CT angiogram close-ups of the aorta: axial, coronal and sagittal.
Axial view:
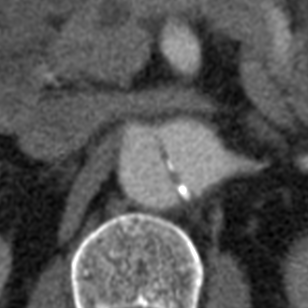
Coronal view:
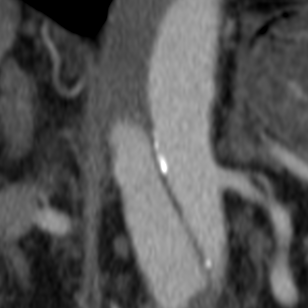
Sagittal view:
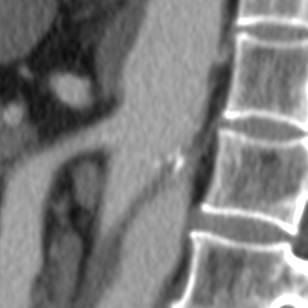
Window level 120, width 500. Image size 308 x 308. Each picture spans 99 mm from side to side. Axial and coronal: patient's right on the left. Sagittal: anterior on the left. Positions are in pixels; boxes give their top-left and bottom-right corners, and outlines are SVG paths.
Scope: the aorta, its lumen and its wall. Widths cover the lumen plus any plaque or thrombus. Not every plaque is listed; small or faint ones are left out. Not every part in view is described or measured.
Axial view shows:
Abdominal aorta x1=120 y1=122 x2=223 y2=207: dissection, measuring 35 by 27 mm. True lumen: outline M170 122L201 124L223 150L219 177L198 194L182 181L178 164L151 133L152 128Z, on the left anterior side. False lumen: outline M142 126L156 139L160 158L165 163L163 169L169 171V179L175 184L177 201L172 205H144L124 190L120 154Z, along the right wall, near 170 HU. Calcified plaque: (x=182, y=189), along the left posterior wall.
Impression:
Dissection of the abdominal aorta. Calcified plaque.